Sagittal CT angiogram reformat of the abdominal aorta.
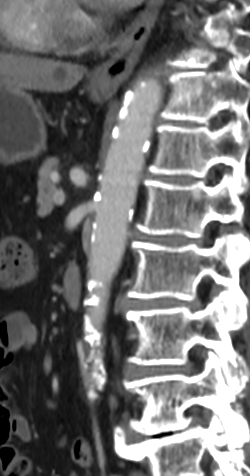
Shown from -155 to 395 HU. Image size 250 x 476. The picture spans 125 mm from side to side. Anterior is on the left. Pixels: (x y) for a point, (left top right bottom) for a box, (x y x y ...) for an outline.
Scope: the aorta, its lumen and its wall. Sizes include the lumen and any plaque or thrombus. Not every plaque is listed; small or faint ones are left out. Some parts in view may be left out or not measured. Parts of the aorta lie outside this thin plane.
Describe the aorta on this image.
Aorta from the diaphragm to the abdominal part outline (147 67 163 78 156 93 161 106 138 179 137 211 104 301 100 363 106 383 90 403 83 373 89 346 82 335 86 313 94 309 86 306 93 293 89 280 95 279 89 269 92 201 112 126 128 88): no aneurysm, dissection or stenosis, greatest width here about 21 mm. Contrast-filled lumen: outline (144 82 152 83 151 131 141 148 124 248 98 329 91 318 98 304 89 269 98 226 91 207 102 198 98 190 117 125), near 210 HU. Non-calcified wall material: outline (87 367 91 370 90 379 94 381 88 389 85 388 86 377 83 373 83 369); (92 400); outline (147 67 154 67 155 73 160 74 163 78 160 90 156 93 161 106 155 121 151 119 154 107 153 79 141 81 134 91 131 90 133 81 138 78 142 69). Calcified plaque: (90 339); (91 285); (91 301); (115 132); (128 95); (146 146).